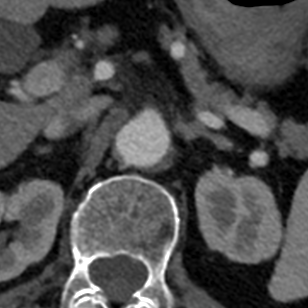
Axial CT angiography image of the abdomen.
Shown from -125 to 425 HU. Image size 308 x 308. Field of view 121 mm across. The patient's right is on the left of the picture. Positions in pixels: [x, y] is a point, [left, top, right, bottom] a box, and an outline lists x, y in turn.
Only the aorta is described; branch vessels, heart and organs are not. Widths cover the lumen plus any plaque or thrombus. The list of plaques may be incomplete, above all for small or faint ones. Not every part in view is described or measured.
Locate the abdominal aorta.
Outline [141, 113, 156, 115, 168, 131, 168, 148, 158, 162, 151, 165, 127, 164, 116, 149, 116, 134].
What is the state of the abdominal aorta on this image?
Single lumen, without aneurysm or stenosis.
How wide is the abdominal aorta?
Diameter about 21 mm.
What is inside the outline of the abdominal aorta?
Lumen: near 230 HU.